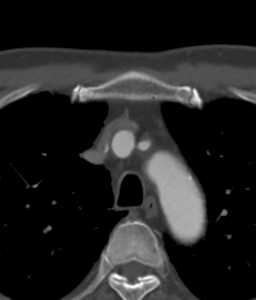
Axial CT angiogram image of the upper chest.
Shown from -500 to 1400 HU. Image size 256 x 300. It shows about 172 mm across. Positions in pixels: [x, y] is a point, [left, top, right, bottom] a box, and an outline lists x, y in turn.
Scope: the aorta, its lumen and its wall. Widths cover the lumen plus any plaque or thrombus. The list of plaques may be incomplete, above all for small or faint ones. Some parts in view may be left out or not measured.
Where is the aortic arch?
Outline [158, 152, 171, 155, 185, 168, 191, 176, 202, 199, 202, 228, 199, 234, 193, 239, 182, 239, 174, 234, 161, 205, 157, 186, 147, 172, 148, 162].
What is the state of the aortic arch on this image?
No aneurysm, dissection or stenosis.
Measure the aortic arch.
Cut lengthwise, about 26 mm wide.
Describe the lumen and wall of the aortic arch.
Lumen: near 760 HU.